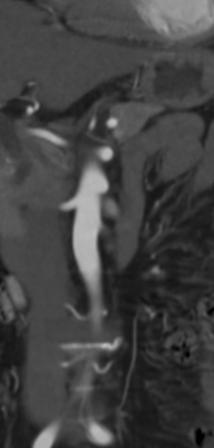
Coronal CT angiography reformat of the abdominal aorta.
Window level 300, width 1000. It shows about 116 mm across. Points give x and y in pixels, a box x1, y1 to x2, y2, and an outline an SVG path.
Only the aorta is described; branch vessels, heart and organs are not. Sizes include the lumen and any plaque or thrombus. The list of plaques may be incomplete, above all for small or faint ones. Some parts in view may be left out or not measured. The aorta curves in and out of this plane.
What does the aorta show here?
Abdominal aorta: outline M88 166H97L108 186L107 190L99 194L101 226L96 237L98 255L97 291L91 290L78 266L73 249V226L76 210L68 203L77 194L83 173Z
- finding: normal
- size: only partly in this plane